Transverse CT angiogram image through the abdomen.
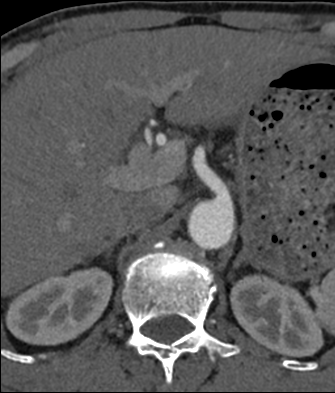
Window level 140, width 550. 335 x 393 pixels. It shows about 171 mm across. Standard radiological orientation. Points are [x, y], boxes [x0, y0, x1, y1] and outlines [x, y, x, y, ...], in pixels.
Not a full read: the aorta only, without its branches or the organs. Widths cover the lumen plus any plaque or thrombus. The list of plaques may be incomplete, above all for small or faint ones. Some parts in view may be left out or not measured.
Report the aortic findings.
Abdominal aorta [190, 200, 232, 247]: single lumen, without aneurysm or stenosis, diameter about 24 mm.